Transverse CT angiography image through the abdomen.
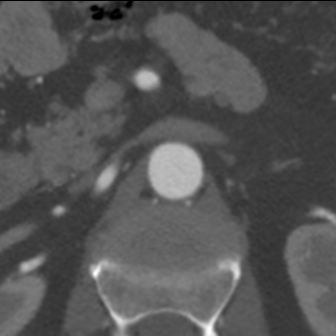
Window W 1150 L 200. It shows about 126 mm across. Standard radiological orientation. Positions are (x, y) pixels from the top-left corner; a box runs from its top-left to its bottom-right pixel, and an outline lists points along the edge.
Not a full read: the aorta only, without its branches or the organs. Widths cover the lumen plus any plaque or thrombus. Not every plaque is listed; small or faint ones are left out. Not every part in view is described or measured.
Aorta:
Abdominal aorta (148, 143)-(201, 199): unremarkable, about 21 mm across.
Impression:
Normal aorta here.